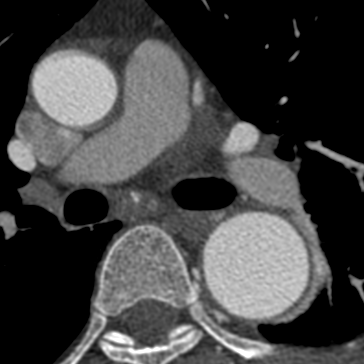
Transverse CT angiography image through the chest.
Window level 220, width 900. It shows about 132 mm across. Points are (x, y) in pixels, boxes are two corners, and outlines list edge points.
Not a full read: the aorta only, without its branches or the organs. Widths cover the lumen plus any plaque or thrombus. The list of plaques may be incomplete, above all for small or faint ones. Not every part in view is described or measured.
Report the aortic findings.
Ascending aorta: (33, 51)-(116, 126)
- finding: no aneurysm, dissection or stenosis
- size: short axis about 27 mm (oblique cut)
Descending thoracic aorta: (204, 213)-(308, 317)
- finding: aneurysm
- size: diameter about 39 mm
- patent lumen: about 420 HU